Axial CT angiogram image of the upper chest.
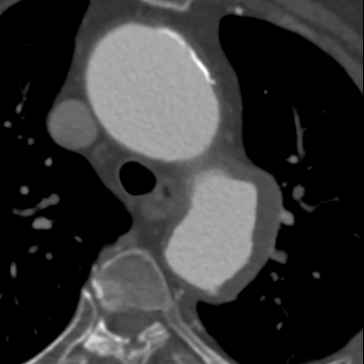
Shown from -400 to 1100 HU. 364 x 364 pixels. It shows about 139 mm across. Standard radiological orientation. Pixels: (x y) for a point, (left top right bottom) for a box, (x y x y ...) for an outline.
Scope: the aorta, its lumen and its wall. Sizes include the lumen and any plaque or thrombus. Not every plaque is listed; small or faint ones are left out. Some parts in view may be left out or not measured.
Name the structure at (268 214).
Non-calcified wall material in the aortic arch.
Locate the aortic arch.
Outline (128 22 170 27 202 55 219 104 212 152 242 162 279 190 279 231 256 273 240 291 225 299 196 298 182 287 164 257 173 229 187 212 182 194 185 167 128 149 103 127 89 103 85 90 89 55 108 31).
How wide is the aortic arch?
Seen along its length, about 46 mm in width.
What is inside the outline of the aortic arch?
Lumen: near 560 HU. Non-calcified wall material: (185 190); outline (212 157 233 158 242 162 268 178 281 196 281 225 260 267 240 291 219 301 196 298 182 287 179 280 184 279 208 295 216 295 219 288 248 263 254 246 257 188 250 180 234 178 223 168 197 167 203 160). Wall calcification: (200 65).
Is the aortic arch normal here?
Aneurysmal.